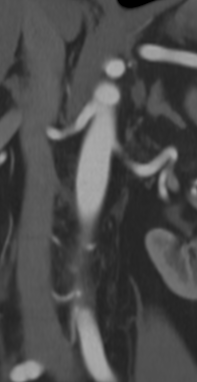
CT angiography of the abdomen, coronal view.
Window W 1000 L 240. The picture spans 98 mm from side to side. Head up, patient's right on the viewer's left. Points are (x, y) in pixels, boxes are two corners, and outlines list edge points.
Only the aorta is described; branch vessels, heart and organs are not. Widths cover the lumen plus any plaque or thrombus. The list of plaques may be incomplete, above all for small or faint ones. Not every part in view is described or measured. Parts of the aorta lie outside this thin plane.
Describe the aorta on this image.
Abdominal aorta outline (100, 84) (108, 84) (109, 90) (115, 96) (115, 103) (111, 107) (114, 145) (110, 151) (106, 185) (98, 210) (91, 220) (83, 220) (77, 204) (77, 170) (85, 137) (93, 123) (91, 101): single lumen, without aneurysm or stenosis, cut off-center by this plane.